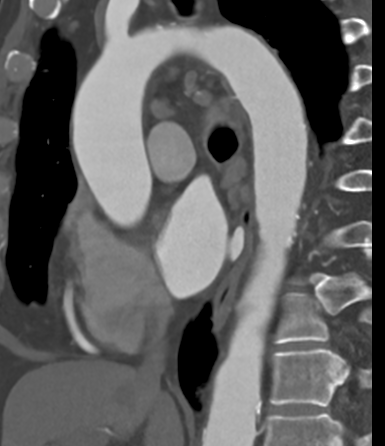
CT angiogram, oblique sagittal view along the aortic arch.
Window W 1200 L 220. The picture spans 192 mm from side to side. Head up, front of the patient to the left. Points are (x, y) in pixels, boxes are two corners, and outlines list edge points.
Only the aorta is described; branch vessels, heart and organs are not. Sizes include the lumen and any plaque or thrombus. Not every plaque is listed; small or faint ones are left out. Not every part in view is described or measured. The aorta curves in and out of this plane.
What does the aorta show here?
Aorta from the ascending part to the diaphragm (74, 26)-(306, 445): single lumen, without aneurysm or stenosis, up to about 34 mm wide on this picture. Non-calcified plaque or thrombus: (226, 355); (249, 125). Wall calcification: (258, 410).